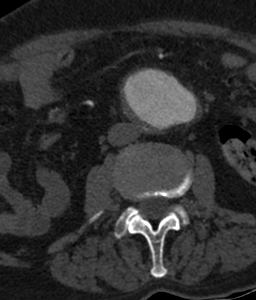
Axial CT angiogram image of the abdomen.
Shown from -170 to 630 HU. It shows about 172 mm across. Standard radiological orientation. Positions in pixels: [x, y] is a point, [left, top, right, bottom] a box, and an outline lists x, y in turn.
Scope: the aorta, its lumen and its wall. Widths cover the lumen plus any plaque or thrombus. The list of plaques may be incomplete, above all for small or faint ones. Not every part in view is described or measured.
Findings:
Abdominal aorta [120, 67, 200, 132]: aneurysm, short axis about 42 mm (oblique cut). Lumen: outline [146, 69, 161, 71, 172, 76, 193, 95, 196, 106, 194, 115, 190, 120, 173, 123, 160, 129, 140, 119, 127, 102, 123, 89, 125, 82, 130, 76]. Non-calcified plaque or thrombus: [132, 116], along the right wall; [198, 110], on the left side.
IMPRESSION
Aneurysm of the abdominal aorta. Non-calcified plaque or thrombus.